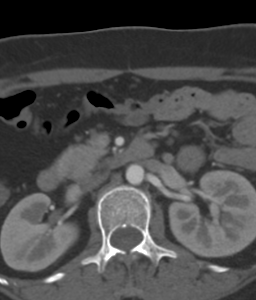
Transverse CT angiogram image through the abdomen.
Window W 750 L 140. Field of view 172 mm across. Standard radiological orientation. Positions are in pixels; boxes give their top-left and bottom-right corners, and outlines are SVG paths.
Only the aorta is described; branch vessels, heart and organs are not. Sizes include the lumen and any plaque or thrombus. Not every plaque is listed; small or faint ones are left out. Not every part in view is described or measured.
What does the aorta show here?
Abdominal aorta: x1=127 y1=165 x2=143 y2=183
- finding: unremarkable
- size: 13 x 11 mm